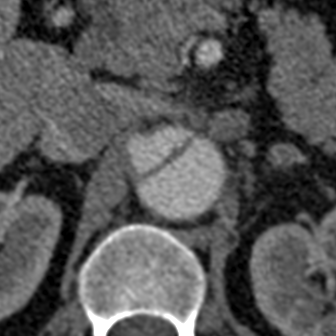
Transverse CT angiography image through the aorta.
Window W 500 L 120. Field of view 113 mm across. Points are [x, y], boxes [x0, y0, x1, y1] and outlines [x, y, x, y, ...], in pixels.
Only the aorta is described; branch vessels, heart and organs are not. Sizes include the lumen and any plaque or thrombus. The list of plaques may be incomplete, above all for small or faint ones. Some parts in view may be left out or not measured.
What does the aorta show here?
[{"segment": "aorta", "location": "[133, 127, 223, 218]", "finding": "dissection, with two lumens", "size": "measuring 32 by 30 mm", "true lumen": "[155, 149], along the right anterior wall, about 180 HU", "false lumen": "[186, 185], on the left posterior side, about 180 HU"}]